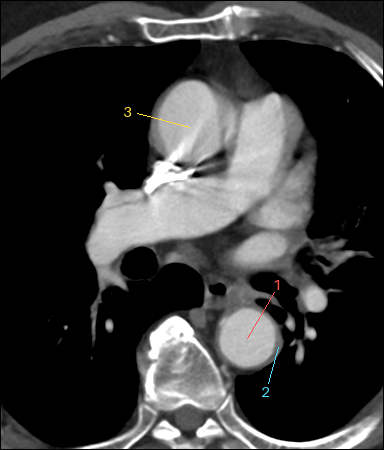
Axial CT angiography image of the chest.
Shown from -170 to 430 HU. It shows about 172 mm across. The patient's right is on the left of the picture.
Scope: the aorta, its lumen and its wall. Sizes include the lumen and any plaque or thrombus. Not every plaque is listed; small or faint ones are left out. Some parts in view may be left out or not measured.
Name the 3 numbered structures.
1. Lumen of the descending aorta.
2. Non-calcified wall material in the descending aorta.
3. Lumen of the proximal ascending aorta.
No aneurysm, dissection or stenosis here. Atherosclerosis, with non-calcified plaque or thrombus.